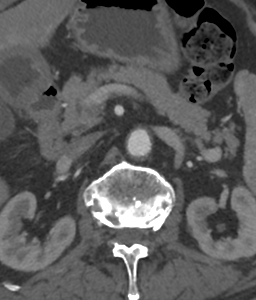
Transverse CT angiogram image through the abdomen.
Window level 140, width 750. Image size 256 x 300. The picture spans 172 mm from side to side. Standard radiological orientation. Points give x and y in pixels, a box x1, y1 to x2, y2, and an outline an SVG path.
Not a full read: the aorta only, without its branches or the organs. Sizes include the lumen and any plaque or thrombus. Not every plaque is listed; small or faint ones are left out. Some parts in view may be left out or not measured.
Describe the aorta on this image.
[{"segment": "abdominal aorta", "location": "x1=128 y1=130 x2=149 y2=154", "finding": "single lumen, without aneurysm or stenosis", "size": "about 15 mm wide, cut at a slant", "lumen": "near 280 HU"}]